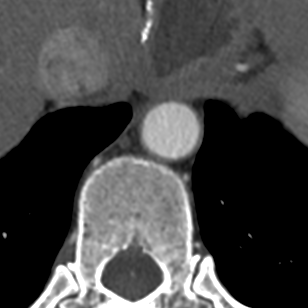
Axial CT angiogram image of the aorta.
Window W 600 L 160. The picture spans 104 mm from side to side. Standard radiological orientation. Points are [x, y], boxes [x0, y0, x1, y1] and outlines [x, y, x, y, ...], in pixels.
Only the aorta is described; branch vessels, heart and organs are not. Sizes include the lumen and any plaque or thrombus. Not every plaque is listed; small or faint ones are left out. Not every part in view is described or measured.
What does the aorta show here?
[{"segment": "aorta", "location": "[143, 103, 197, 157]", "finding": "single lumen, without aneurysm or stenosis", "size": "measuring 19 by 19 mm"}]